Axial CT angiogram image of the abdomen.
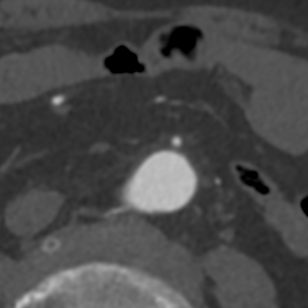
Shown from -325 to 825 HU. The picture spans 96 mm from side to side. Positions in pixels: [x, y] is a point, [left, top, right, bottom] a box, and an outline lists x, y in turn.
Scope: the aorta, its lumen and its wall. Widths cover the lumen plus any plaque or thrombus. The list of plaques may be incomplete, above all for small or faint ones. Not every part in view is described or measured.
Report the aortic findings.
Abdominal aorta: [124, 151, 196, 210]
- finding: no aneurysm, dissection or stenosis
- size: about 18 mm wide, cut at a slant
- patent lumen: near 510 HU